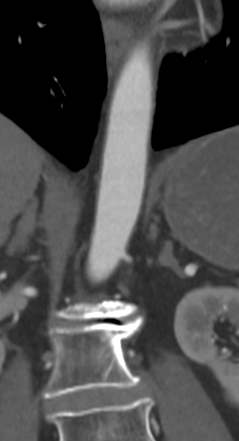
Coronal CT angiography reformat of the abdominal aorta.
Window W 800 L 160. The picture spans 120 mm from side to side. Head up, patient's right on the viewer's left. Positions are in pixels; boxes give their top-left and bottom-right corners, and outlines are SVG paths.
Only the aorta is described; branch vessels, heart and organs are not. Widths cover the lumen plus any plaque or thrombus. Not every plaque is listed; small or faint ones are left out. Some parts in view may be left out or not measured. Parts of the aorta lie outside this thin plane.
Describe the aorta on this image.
Aorta from the diaphragm to the abdominal part outline M135 54H144L148 69L156 71L153 75L155 82L149 83V109L141 193L137 212L123 244V252L105 273L95 275L92 270L91 255L99 212L112 107L120 79Z: not aneurysmal, dissected or narrowed, up to about 20 mm wide on this picture.